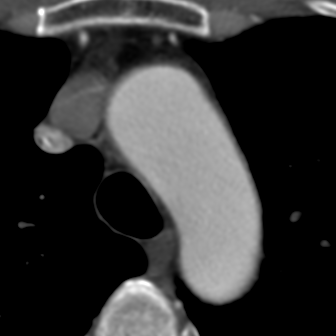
Transverse CT angiography image through the upper chest.
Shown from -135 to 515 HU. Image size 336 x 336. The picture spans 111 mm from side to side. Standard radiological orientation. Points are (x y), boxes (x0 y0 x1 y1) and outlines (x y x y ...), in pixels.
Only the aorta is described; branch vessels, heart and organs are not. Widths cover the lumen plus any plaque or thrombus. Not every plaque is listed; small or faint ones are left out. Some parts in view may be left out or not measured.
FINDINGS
Aortic arch outline (150 65 180 67 199 84 234 139 256 191 260 218 256 269 246 287 229 302 213 304 188 287 180 265 180 236 174 218 164 202 135 173 109 133 105 112 113 88 134 69): no aneurysm, dissection or stenosis, cut lengthwise, about 34 mm wide.
Summary:
No aneurysm, dissection or stenosis here.